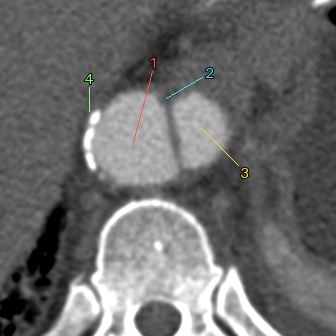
Transverse CT angiogram image through the chest.
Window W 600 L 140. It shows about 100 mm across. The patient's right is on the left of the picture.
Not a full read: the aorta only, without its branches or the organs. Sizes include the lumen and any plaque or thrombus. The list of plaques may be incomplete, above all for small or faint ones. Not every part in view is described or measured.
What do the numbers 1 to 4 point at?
1. False lumen of the descending aorta.
2. Non-calcified plaque or thrombus in the descending aorta.
3. True lumen of the descending aorta.
4. Wall calcification in the descending aorta.
Dissection of the descending aorta. Calcified plaque.